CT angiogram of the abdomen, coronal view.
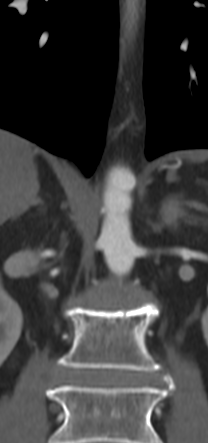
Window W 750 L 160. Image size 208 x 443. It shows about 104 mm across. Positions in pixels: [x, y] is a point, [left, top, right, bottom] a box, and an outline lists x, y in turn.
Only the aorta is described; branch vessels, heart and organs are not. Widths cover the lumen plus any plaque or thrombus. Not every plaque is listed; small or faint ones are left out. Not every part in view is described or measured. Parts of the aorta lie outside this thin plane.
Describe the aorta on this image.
Abdominal aorta [103, 171, 136, 272]: not aneurysmal, dissected or narrowed, cut off-center by this plane.